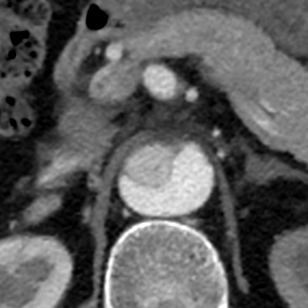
Axial CT angiography image of the aorta.
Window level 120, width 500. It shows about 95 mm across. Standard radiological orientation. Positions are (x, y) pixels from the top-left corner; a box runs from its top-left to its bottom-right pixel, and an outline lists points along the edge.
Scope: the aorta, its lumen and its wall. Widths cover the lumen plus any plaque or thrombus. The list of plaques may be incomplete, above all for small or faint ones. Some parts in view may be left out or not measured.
Aorta:
Aorta outline (148, 145) (169, 149) (194, 145) (207, 158) (212, 167) (212, 184) (207, 198) (198, 207) (172, 216) (148, 216) (126, 202) (119, 178) (128, 161): dissection, 30 x 22 mm. True lumen: (143, 171), on the right anterior side, near 210 HU. False lumen: outline (195, 146) (212, 167) (210, 193) (198, 207) (172, 216) (148, 216) (126, 202) (124, 193) (128, 184) (141, 188) (164, 184) (176, 167) (176, 156) (185, 147), along the left posterior wall, about 290 HU.
IMPRESSION
Dissection of the aorta.